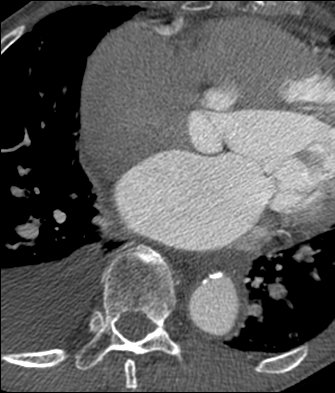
CT angiography of the chest, axial slice.
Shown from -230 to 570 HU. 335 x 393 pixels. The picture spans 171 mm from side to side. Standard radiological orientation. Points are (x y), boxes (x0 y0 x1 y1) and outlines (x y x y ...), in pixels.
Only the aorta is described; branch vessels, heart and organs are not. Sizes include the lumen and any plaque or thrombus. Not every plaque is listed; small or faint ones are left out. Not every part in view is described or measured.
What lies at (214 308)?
Patent lumen of the descending thoracic aorta.
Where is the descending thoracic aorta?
Outline (214 271 223 271 231 279 237 299 237 311 232 327 222 333 210 333 200 329 191 318 189 310 191 295 200 283).
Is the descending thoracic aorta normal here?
Single lumen, without aneurysm or stenosis.
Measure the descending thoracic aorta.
Short axis about 25 mm (oblique cut).
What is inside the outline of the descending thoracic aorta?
Patent lumen: about 300 HU. Wall calcification: (214 276), on the anterior side.